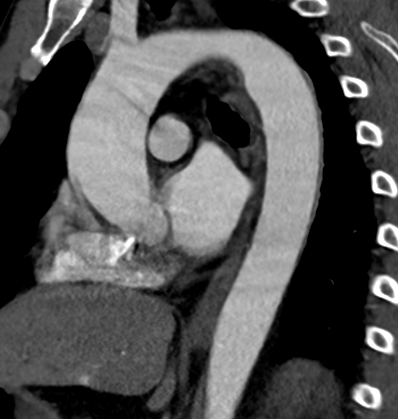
Oblique sagittal (candy-cane) CT angiography reformat of the thoracic aorta.
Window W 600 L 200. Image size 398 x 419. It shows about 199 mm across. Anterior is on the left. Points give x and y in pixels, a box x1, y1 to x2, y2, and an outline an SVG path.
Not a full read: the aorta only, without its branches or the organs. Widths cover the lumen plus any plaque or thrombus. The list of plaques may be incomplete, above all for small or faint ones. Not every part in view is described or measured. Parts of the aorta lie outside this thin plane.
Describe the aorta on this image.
Aorta from the ascending part to the descending thoracic part outline M181 31H241L278 47L304 80L316 118L319 147L308 221L230 418L206 415L210 361L219 318L263 212L269 154L263 118L243 71L231 58L209 53L165 86L143 137L149 200L158 203L92 204L68 168L72 121L111 44Z: borderline in width in the ascending part, below aneurysm size; no dissection or stenosis, up to about 38 mm wide on this picture.